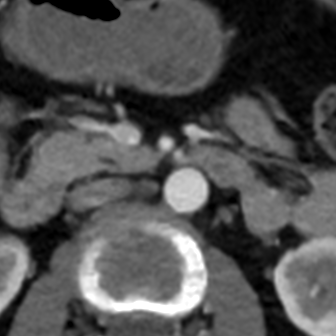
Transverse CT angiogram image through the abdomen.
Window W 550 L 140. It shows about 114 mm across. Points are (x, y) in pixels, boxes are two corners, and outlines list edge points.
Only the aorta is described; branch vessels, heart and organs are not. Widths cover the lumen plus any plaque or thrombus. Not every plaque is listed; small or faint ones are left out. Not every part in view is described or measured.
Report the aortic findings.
Abdominal aorta outline (184, 168) (192, 168) (204, 179) (206, 196) (195, 209) (176, 211) (166, 199) (166, 184) (174, 172): no aneurysm, dissection or stenosis, measuring 15 by 14 mm.